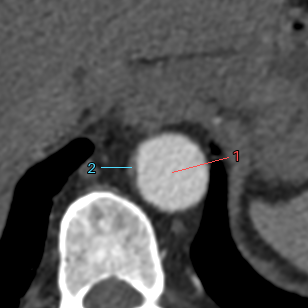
CT angiography of the aorta, axial slice.
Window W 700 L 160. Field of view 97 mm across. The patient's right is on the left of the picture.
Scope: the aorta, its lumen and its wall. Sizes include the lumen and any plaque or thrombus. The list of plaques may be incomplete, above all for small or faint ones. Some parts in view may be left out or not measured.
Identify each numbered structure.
1. Contrast-filled lumen of the aorta.
2. Non-calcified wall material in the aorta.
No aneurysm, dissection or stenosis here. Atherosclerosis, with non-calcified plaque or thrombus.